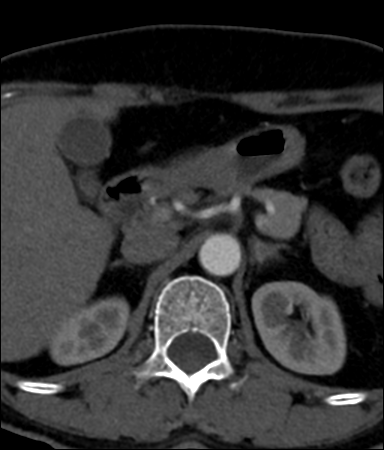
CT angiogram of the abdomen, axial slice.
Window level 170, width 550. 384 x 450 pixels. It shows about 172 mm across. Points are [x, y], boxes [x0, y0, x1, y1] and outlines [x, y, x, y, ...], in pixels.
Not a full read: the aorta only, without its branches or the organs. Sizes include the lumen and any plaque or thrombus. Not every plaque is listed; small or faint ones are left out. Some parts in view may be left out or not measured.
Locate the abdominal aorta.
Outline [213, 236, 229, 236, 237, 244, 239, 258, 237, 265, 230, 272, 214, 273, 201, 261, 201, 249].
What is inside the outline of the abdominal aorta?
Patent lumen: near 250 HU.
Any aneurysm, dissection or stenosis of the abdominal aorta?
No aneurysm, dissection or stenosis.
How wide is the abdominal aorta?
18 x 17 mm.